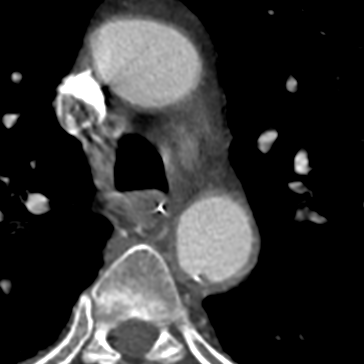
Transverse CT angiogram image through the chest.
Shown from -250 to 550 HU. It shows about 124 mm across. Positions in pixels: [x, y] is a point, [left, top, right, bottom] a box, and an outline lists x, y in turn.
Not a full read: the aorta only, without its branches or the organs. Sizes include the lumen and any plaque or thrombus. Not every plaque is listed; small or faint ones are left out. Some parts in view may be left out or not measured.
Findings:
Ascending aorta outline [116, 21, 152, 21, 179, 33, 197, 56, 193, 84, 170, 102, 141, 104, 122, 94, 113, 83, 101, 79, 94, 66, 92, 41, 104, 25]: not aneurysmal, dissected or narrowed, about 28 mm wide, cut at a slant. Contrast-filled lumen: about 300 HU.
Descending aorta outline [209, 197, 226, 197, 236, 203, 248, 217, 256, 239, 256, 255, 248, 272, 237, 283, 221, 290, 204, 290, 187, 283, 177, 273, 169, 255, 169, 239, 180, 216, 195, 203]: wider than usual, about 31 mm across. Contrast-filled lumen: outline [209, 197, 226, 197, 236, 203, 244, 211, 252, 237, 242, 267, 222, 281, 211, 281, 205, 273, 191, 275, 178, 262, 180, 216, 195, 203]. Non-calcified plaque or thrombus: [173, 252], on the right side; [211, 286], on the posterior side. Calcified plaque: [196, 278], on the right posterior side.
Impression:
Mild dilatation of the descending aorta. Atherosclerosis, with calcified and non-calcified wall material.